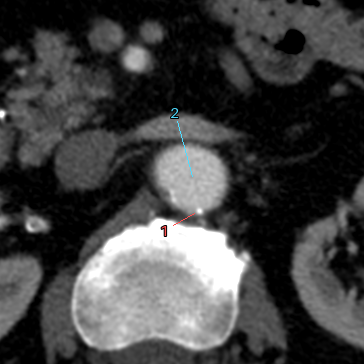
Transverse CT angiography image through the abdomen.
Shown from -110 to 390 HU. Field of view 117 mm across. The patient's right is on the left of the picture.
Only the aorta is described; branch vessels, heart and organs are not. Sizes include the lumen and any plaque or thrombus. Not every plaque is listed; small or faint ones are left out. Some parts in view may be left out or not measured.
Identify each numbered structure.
1. Wall calcification in the abdominal aorta.
2. Lumen of the abdominal aorta.
No aneurysm, dissection or stenosis here. Aortic wall calcification.